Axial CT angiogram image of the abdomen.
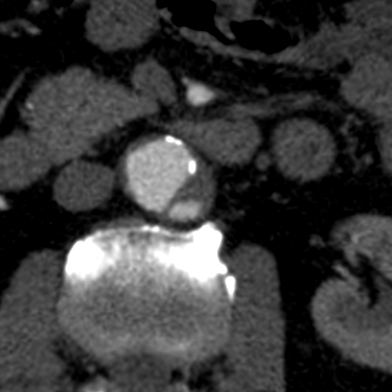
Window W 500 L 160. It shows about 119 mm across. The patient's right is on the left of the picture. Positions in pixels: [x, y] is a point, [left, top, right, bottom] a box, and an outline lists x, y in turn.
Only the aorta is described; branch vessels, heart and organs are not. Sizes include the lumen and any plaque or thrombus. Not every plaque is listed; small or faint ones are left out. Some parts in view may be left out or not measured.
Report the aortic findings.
Abdominal aorta [127, 135, 213, 221]: dissection, measuring 28 by 22 mm. True lumen: [157, 171], on the right anterior side, near 240 HU. False lumen: [184, 210], on the left posterior side, about 230 HU. Non-calcified wall material: outline [202, 170, 213, 185, 210, 205, 202, 211, 195, 201, 173, 204, 170, 200, 183, 182], on the left posterior side. Wall calcification: [170, 139], along the anterior wall; [192, 167], on the left anterior side.